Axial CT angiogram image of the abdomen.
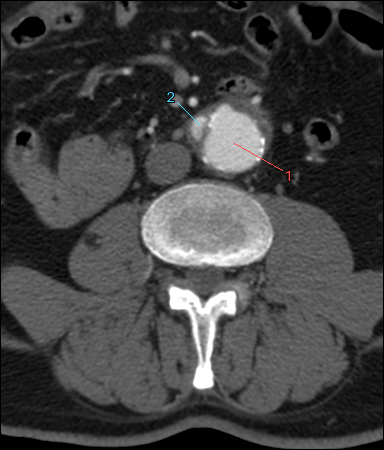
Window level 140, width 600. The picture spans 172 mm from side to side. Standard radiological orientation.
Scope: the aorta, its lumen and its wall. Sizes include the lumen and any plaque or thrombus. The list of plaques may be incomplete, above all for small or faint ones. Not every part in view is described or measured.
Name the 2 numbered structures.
1. True lumen of the abdominal aorta.
2. False lumen of the abdominal aorta.
Dissection of the abdominal aorta. Aortic wall calcification.